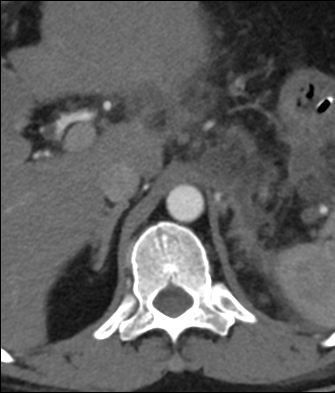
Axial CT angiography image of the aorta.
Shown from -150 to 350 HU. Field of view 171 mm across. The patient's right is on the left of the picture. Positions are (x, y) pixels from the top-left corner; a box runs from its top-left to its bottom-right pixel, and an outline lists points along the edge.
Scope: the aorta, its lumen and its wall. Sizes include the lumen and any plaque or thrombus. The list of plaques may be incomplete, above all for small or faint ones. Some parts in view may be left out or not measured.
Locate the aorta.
(168, 186)-(202, 220).
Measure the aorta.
About 18 mm across.
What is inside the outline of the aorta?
Lumen: near 230 HU.
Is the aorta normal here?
Unremarkable.